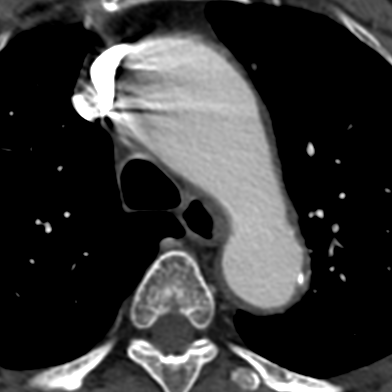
Axial CT angiography image of the upper chest.
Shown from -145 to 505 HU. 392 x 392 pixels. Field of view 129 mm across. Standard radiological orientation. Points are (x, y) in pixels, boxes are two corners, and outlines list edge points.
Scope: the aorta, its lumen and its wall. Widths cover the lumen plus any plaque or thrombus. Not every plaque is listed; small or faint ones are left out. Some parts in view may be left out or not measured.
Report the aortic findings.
Aortic arch outline (149, 40) (200, 40) (210, 44) (241, 75) (255, 97) (284, 197) (286, 220) (312, 252) (302, 291) (278, 314) (255, 314) (235, 306) (226, 297) (216, 281) (216, 248) (230, 232) (224, 210) (149, 151) (132, 134) (116, 106) (114, 87) (124, 61) (139, 44): mild dilatation, seen along its length, about 39 mm in width. Contrast-filled lumen: near 300 HU. Non-calcified plaque or thrombus: outline (217, 272) (221, 272) (237, 297) (259, 307) (262, 313) (235, 306) (218, 285); (307, 258). Wall calcification: (300, 279).